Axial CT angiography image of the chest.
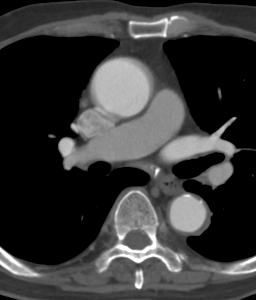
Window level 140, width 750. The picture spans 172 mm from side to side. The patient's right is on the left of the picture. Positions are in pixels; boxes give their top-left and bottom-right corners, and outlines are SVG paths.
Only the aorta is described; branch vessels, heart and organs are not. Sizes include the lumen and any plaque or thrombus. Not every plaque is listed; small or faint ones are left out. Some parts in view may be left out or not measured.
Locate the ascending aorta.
Outline M118 59L128 60L136 65L143 72L148 83V95L145 103L137 112L130 115H121L107 111L97 99L94 89V78L98 70L107 62Z.
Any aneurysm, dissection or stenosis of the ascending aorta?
Borderline in width, below aneurysm size; no dissection or stenosis.
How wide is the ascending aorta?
About 38 mm across.
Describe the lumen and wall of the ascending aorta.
Contrast-filled lumen: near 310 HU.
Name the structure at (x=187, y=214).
Contrast-filled lumen of the descending aorta.
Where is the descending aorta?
Outline M181 193H192L199 196L204 200L209 210V218L204 228L192 235H184L174 230L167 218V210L170 203Z.
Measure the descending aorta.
Diameter about 29 mm.
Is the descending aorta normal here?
No aneurysm, dissection or stenosis.
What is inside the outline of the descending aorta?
Contrast-filled lumen: outline M182 196H191L199 201L205 211L201 224L191 231L177 228L171 221V207L174 201Z. Non-calcified plaque or thrombus: outline M204 201L209 210V218L202 230L192 235H184L172 228L173 225L182 231L191 232L196 230L205 218L206 211L202 204Z, on the left posterior side. Wall calcification: (x=187, y=196), along the anterior wall.